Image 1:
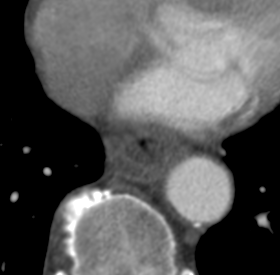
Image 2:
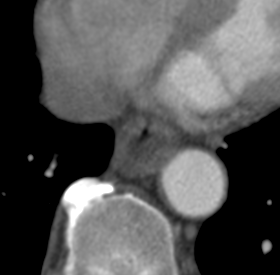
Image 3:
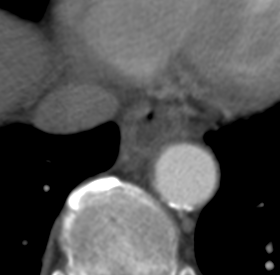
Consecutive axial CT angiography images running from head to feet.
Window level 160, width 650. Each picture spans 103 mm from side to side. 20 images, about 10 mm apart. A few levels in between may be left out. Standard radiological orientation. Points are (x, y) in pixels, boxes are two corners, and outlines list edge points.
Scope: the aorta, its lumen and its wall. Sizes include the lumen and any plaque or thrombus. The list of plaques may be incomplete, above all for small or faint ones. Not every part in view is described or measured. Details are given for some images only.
Image 3. Aorta (145, 140)-(218, 210): no aneurysm, dissection or stenosis, diameter about 26 mm. Patent lumen: (185, 174). Non-calcified wall material: (150, 175), along the right wall. Calcified plaque: (172, 204), along the posterior wall.
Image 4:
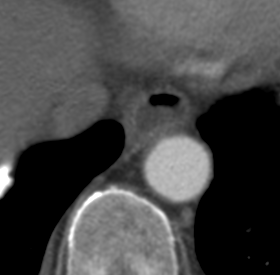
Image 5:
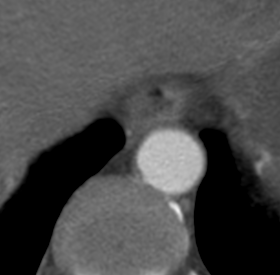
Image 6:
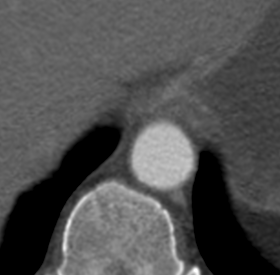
Image 5. Aorta (138, 131)-(201, 194): no aneurysm, dissection or stenosis, measuring 24 by 23 mm.
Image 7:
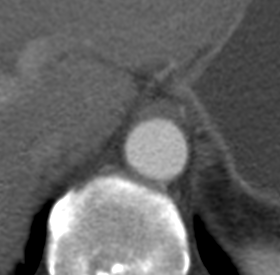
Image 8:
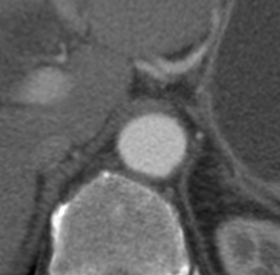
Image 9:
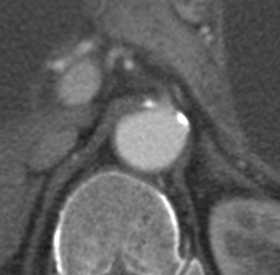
Image 7. Aorta (127, 120)-(196, 177): single lumen, without aneurysm or stenosis, measuring 24 by 21 mm.
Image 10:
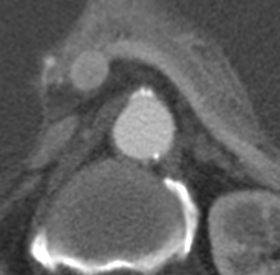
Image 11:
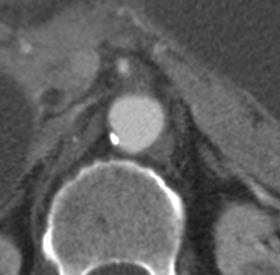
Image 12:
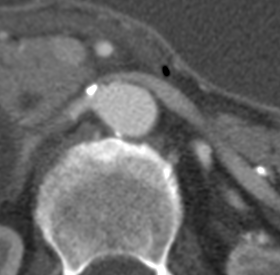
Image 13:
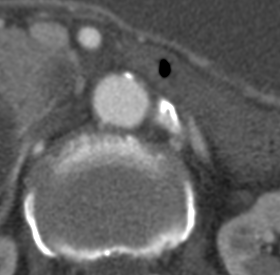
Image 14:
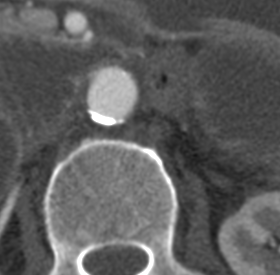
Image 14. Abdominal aorta (85, 63)-(141, 124): single lumen, without aneurysm or stenosis, 24 x 21 mm. Patent lumen: (112, 93). Calcified plaque: (104, 120), on the posterior side.
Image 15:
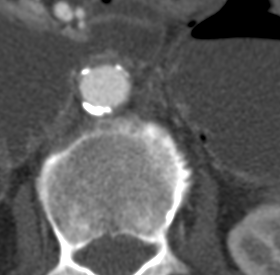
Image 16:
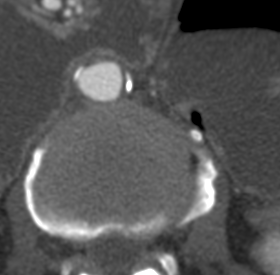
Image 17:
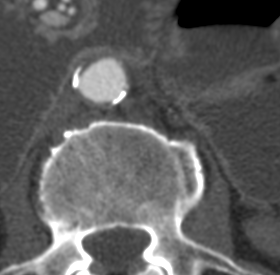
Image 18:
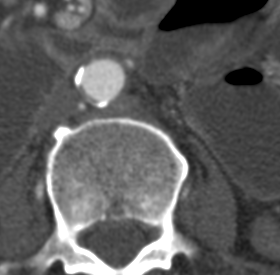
Image 15. Abdominal aorta (78, 59)-(134, 115): single lumen, without aneurysm or stenosis, diameter about 21 mm. Patent lumen: (104, 88). Non-calcified wall material: (99, 63), on the anterior side; (125, 103), on the left posterior side. Calcified plaque: (85, 71), on the right anterior side; (91, 109), on the posterior side; (118, 67), along the left anterior wall.
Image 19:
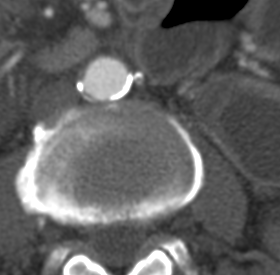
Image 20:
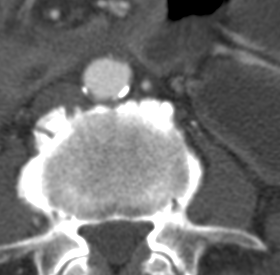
Image 20. Abdominal aorta (80, 54)-(134, 102): not aneurysmal, dissected or narrowed, 21 x 18 mm. Patent lumen: (104, 79). Calcified plaque: (84, 89), on the right posterior side; (124, 91), along the left posterior wall.
IMPRESSION
No aneurysm, dissection or stenosis on these images. Atherosclerosis, with calcified plaque and non-calcified plaque or thrombus.